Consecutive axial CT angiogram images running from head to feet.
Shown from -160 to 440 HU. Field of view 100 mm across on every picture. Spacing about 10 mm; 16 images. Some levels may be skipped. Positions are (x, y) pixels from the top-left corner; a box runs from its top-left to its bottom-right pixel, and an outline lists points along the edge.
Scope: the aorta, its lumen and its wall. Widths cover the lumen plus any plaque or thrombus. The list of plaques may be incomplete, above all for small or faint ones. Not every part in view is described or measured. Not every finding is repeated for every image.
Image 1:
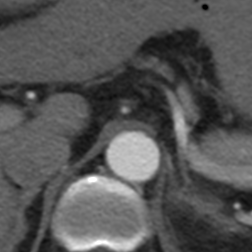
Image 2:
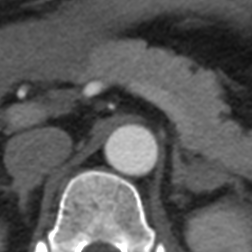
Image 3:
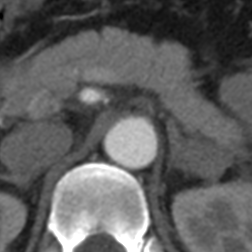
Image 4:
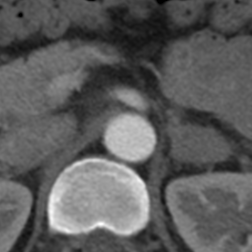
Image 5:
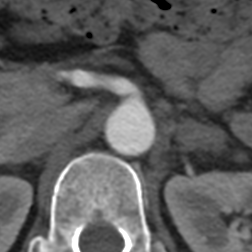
Image 4. Aorta (108, 117)-(153, 160): normal, about 18 mm across.
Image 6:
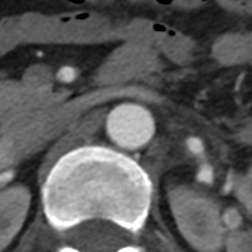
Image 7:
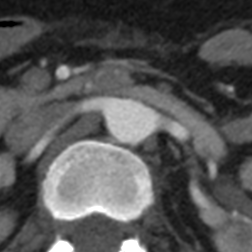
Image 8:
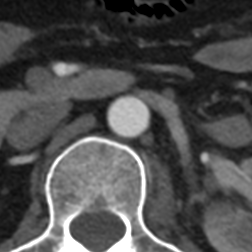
Image 8. Abdominal aorta (110, 98)-(148, 136): unremarkable, about 16 mm across.
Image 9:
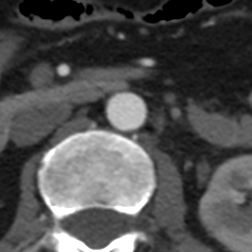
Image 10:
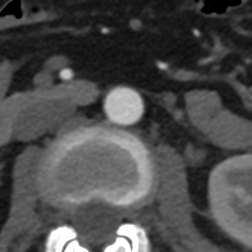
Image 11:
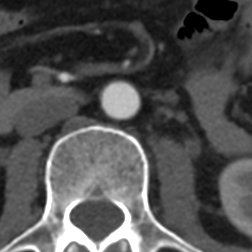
Image 10. Abdominal aorta (107, 90)-(141, 124): unremarkable, diameter about 14 mm.
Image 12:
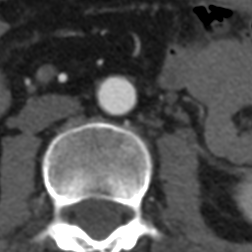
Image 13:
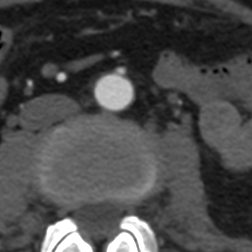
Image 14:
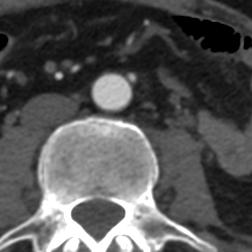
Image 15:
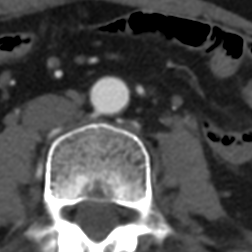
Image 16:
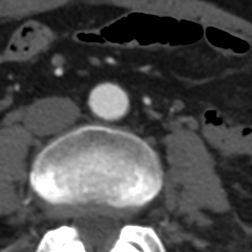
Image 12. Abdominal aorta (98, 78)-(133, 112): normal, 14 x 14 mm.
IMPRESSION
Normal aorta on these images.